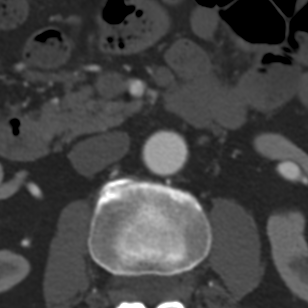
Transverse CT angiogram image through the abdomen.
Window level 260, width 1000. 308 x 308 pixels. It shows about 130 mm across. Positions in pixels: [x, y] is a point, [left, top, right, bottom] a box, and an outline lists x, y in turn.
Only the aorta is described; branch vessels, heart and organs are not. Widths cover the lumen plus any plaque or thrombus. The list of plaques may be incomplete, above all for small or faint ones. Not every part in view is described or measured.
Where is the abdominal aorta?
[143, 131, 186, 174].
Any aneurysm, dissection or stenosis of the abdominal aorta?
Not aneurysmal, dissected or narrowed.
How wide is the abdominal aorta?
About 19 mm across.
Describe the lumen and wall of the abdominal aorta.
Lumen: about 380 HU.